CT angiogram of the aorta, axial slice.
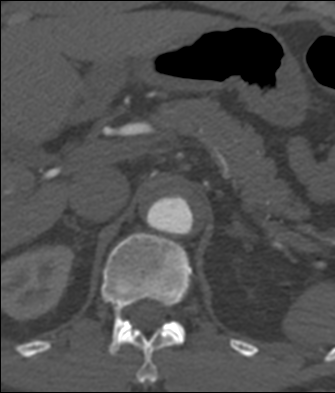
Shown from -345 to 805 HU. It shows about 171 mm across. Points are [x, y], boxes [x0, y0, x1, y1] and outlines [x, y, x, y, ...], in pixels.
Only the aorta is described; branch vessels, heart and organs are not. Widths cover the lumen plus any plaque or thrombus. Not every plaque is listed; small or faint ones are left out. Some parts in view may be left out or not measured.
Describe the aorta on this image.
Aorta outline [161, 181, 177, 181, 193, 191, 203, 209, 203, 226, 199, 230, 175, 233, 159, 230, 147, 222, 147, 218, 139, 210, 139, 200, 149, 186]: non-enhancing wall thickening beside the lumen, 34 x 26 mm. Lumen: [171, 215], on the posterior side, 50% of the cross-section. Wall thickening: [168, 187], along the anterior wall, near 50 HU.